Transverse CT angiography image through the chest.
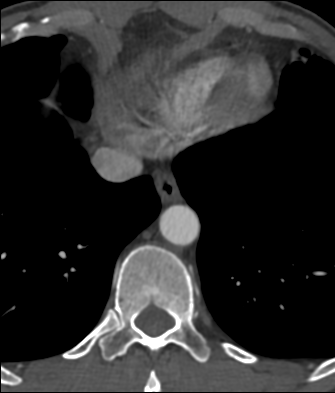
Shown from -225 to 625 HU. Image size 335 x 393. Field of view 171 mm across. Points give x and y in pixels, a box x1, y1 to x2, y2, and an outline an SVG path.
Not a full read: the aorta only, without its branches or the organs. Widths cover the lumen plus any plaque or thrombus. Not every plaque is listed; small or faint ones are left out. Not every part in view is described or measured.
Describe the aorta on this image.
[{"segment": "descending thoracic aorta", "location": "x1=160 y1=206 x2=198 y2=244", "finding": "unremarkable", "size": "21 x 19 mm"}]